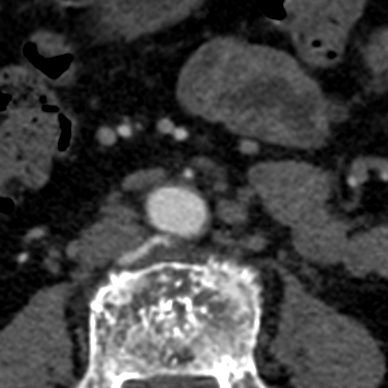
CT angiogram of the abdomen, axial slice.
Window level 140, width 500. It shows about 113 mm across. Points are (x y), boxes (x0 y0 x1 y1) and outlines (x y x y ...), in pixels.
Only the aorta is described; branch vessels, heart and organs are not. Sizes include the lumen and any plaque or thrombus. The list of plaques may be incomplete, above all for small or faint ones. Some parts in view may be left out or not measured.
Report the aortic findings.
[{"segment": "abdominal aorta", "location": "(147 186 205 233)", "finding": "not aneurysmal, dissected or narrowed", "size": "about 14 mm wide, cut at a slant"}]